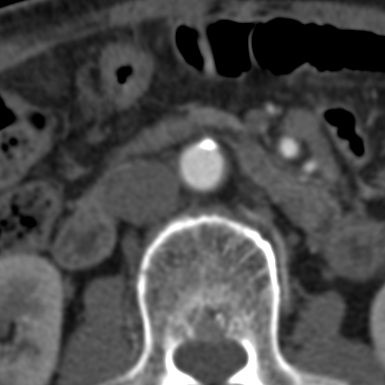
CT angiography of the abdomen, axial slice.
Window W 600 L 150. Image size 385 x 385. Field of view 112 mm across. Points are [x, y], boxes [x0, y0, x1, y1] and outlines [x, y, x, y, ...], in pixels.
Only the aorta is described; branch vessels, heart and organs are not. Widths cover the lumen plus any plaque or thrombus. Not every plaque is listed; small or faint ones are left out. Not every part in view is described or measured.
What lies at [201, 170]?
Patent lumen of the abdominal aorta.
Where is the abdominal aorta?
[180, 139, 221, 186].
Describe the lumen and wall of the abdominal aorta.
Patent lumen: about 290 HU. Calcified plaque: [208, 144], along the left anterior wall.
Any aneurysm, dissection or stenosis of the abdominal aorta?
No aneurysm, dissection or stenosis.
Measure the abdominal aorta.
Measuring 15 by 12 mm.